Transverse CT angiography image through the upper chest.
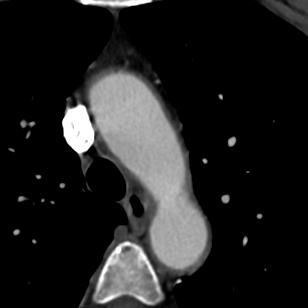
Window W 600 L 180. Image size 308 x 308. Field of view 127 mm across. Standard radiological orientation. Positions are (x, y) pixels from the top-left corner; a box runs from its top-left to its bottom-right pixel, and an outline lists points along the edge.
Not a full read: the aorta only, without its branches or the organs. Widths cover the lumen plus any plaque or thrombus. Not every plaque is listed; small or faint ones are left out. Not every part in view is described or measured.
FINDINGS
Aortic arch outline (110, 76) (130, 76) (138, 80) (158, 104) (173, 133) (182, 160) (182, 196) (207, 222) (212, 232) (210, 253) (193, 270) (167, 270) (151, 254) (149, 232) (161, 205) (149, 186) (110, 146) (97, 125) (92, 110) (94, 87): not aneurysmal, dissected or narrowed, cut lengthwise, about 25 mm wide. Lumen: near 280 HU. Non-calcified wall material: outline (205, 223) (212, 232) (212, 248) (207, 258) (188, 272) (173, 272) (163, 267) (167, 264) (183, 268) (198, 257) (206, 239), near 80 HU.
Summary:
No aneurysm, dissection or stenosis here. Atherosclerosis, with non-calcified plaque or thrombus.